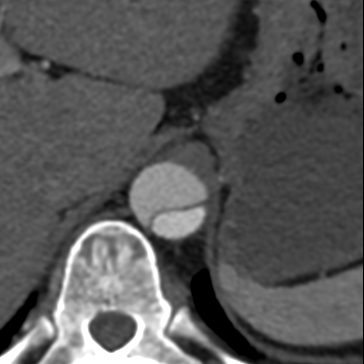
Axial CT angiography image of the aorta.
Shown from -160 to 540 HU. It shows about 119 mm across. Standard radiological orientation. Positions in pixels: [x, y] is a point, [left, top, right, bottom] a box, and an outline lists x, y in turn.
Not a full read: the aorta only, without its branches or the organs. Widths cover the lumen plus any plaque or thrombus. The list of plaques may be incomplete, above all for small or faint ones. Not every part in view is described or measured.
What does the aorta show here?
[{"segment": "aorta", "location": "outline [156, 164, 182, 168, 205, 189, 203, 219, 183, 237, 159, 235, 140, 220, 132, 206, 134, 182, 146, 168]", "finding": "dissection, with two lumens", "size": "about 24 mm across", "true lumen": "outline [196, 207, 203, 208, 203, 219, 183, 237, 165, 237, 152, 230, 157, 215], on the posterior side, near 330 HU", "false lumen": "outline [156, 164, 172, 164, 194, 176, 203, 185, 205, 197, 184, 206, 163, 206, 154, 210, 143, 223, 132, 206, 132, 190, 140, 174], along the anterior wall, about 250 HU"}]